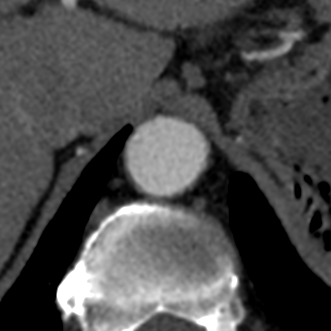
Axial CT angiography image of the aorta.
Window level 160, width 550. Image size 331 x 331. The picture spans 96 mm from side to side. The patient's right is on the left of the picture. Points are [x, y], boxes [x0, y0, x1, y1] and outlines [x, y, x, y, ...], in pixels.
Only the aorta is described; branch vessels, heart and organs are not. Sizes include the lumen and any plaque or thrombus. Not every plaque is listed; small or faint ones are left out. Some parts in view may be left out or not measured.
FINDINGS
Aorta [126, 117, 205, 196]: single lumen, without aneurysm or stenosis, diameter about 23 mm. Lumen: about 240 HU.
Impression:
No aneurysm, dissection or stenosis here.